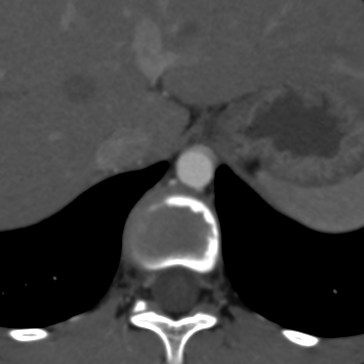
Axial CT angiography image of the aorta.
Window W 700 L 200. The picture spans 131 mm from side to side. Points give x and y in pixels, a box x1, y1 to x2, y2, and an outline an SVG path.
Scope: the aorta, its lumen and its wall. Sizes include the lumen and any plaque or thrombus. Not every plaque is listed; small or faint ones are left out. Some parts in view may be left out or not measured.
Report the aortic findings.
Aorta: x1=177 y1=151 x2=210 y2=186
- finding: single lumen, without aneurysm or stenosis
- size: measuring 13 by 12 mm